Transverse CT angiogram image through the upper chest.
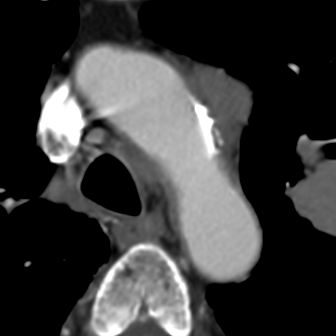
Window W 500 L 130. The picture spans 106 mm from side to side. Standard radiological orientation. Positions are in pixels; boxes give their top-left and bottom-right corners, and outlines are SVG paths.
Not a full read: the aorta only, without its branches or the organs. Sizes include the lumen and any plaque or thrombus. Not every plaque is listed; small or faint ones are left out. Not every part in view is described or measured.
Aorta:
Aortic arch outline M100 46L119 52L149 54L167 63L194 90L198 101L213 118V139L234 169L236 188L258 231V251L241 275L217 280L195 264L180 226L170 212L168 190L157 173L155 160L109 119L101 117L77 87L79 61Z: single lumen, without aneurysm or stenosis, cut lengthwise, about 25 mm wide. Lumen: near 220 HU. Non-calcified wall material: (x=229, y=170). Wall calcification: (x=200, y=111).
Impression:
No aneurysm, dissection or stenosis here. Atherosclerosis, with calcified and non-calcified wall material.